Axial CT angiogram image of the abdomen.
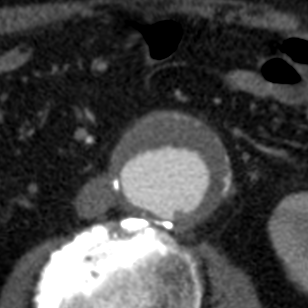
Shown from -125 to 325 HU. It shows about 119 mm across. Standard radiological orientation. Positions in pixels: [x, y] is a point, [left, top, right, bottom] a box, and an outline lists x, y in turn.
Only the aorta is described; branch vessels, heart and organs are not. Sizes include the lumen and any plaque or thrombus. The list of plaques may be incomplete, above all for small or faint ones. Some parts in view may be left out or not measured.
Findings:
Abdominal aorta [113, 112, 229, 226]: aneurysm, about 45 mm across. Patent lumen: [166, 180], about 200 HU. Non-calcified wall material: [120, 195], on the right posterior side; [168, 131], along the anterior wall. Wall calcification: [116, 184], along the right wall.
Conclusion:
Aneurysm of the abdominal aorta. Calcified plaque and non-calcified plaque or thrombus.